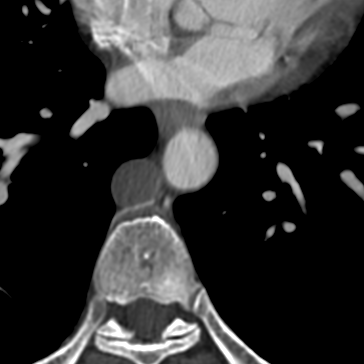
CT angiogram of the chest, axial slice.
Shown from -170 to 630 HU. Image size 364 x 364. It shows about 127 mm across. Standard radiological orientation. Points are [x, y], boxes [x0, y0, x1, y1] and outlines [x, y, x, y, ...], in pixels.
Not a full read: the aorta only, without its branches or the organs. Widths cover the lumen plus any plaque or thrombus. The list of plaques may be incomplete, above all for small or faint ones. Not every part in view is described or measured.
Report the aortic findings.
Descending thoracic aorta outline [181, 131, 202, 134, 214, 154, 209, 175, 193, 187, 177, 187, 165, 173, 167, 147]: unremarkable, measuring 21 by 17 mm.